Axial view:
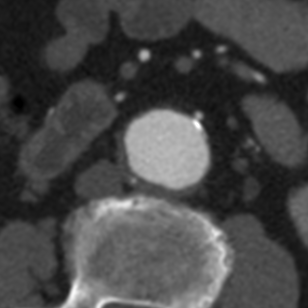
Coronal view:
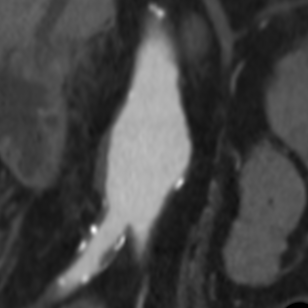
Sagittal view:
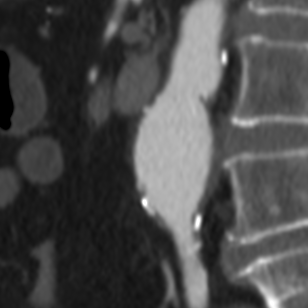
CT angiogram close-ups of the aorta: axial, coronal and sagittal.
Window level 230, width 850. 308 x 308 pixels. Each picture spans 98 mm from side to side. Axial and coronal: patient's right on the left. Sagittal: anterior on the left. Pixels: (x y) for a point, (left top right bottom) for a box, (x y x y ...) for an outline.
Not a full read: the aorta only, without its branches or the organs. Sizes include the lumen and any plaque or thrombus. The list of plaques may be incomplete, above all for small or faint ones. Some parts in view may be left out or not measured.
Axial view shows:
Abdominal aorta (119 109 209 195): aneurysm, diameter about 28 mm. Contrast-filled lumen: about 390 HU. Non-calcified wall material: (123 157), on the right side; outline (138 179 172 189 174 194 154 195 139 186), on the posterior side. Wall calcification: (197 125), along the left anterior wall.
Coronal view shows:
Abdominal aorta (92 61 191 227): aneurysm, up to about 27 mm wide on this picture. Non-calcified wall material: (101 172); (103 151).
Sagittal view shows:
Abdominal aorta (172 0 232 70): single lumen, without aneurysm or stenosis, only partly in this plane. Wall calcification: (224 58).
Abdominal aorta (134 64 221 231): aneurysmal dilatation, greatest width here about 26 mm. Non-calcified wall material: (211 185). Wall calcification: (144 202); (197 222).
Conclusion:
Aneurysm of the abdominal aorta. Calcified plaque and non-calcified plaque or thrombus.